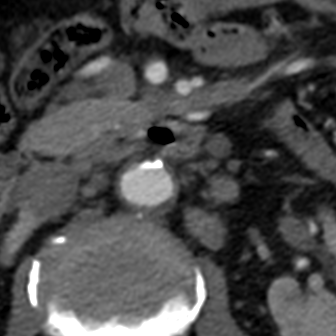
CT angiogram of the abdomen, axial slice.
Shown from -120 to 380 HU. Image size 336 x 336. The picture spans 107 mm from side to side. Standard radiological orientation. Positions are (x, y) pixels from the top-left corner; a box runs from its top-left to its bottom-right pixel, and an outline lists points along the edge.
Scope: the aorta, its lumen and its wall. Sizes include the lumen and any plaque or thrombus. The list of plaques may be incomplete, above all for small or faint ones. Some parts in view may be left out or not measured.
FINDINGS
Abdominal aorta (125, 161)-(170, 210): no aneurysm, dissection or stenosis, diameter about 16 mm. Lumen: (148, 186). Wall calcification: (158, 164), along the anterior wall.
Impression:
No aneurysm, dissection or stenosis here. Atherosclerosis, with calcified plaque.